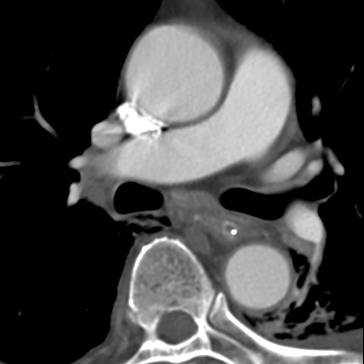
Axial CT angiography image of the chest.
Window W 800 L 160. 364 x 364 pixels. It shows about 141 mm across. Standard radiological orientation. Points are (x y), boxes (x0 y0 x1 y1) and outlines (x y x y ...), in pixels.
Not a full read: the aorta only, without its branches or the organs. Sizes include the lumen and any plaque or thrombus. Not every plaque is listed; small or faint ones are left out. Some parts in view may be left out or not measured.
FINDINGS
Ascending aorta (126 27 222 121): borderline calibre; not dissected or narrowed, 38 x 36 mm.
Descending aorta (227 245 288 307): not aneurysmal, dissected or narrowed, 25 x 24 mm.
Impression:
Borderline calibre of the ascending aorta.